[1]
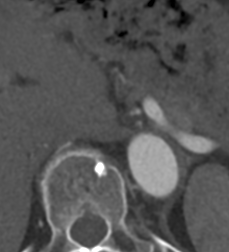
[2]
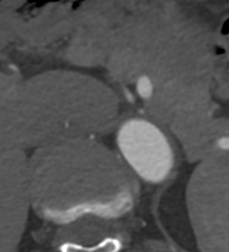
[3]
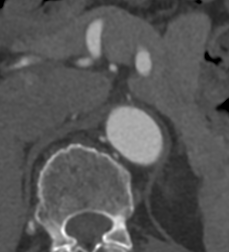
CT angiography of the aorta, axial stack going downward.
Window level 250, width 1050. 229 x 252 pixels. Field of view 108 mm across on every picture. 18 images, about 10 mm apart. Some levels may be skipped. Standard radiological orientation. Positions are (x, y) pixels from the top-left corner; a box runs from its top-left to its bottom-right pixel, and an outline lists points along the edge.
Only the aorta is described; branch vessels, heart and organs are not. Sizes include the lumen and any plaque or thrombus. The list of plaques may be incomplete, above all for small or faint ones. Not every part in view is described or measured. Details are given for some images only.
Image 3. Aorta (107, 105)-(161, 164): single lumen, without aneurysm or stenosis, short axis about 22 mm (oblique cut).
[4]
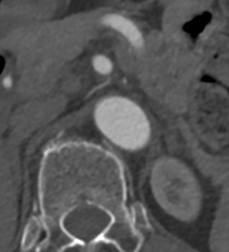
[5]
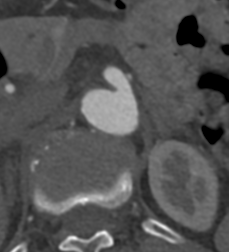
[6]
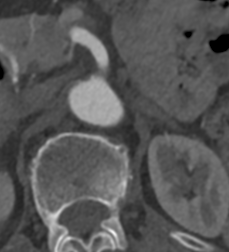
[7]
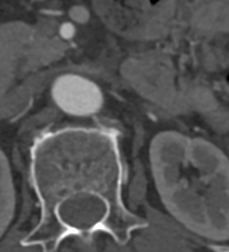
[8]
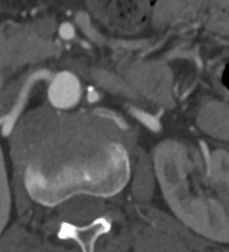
Image 4. Aorta (94, 97)-(150, 148): not aneurysmal, dissected or narrowed, about 21 mm wide, cut at a slant.
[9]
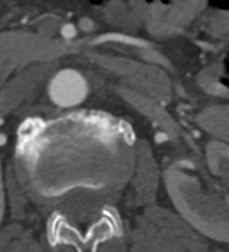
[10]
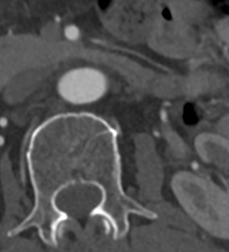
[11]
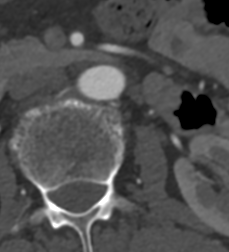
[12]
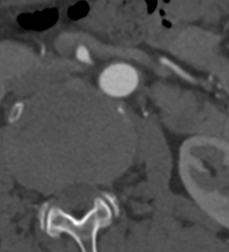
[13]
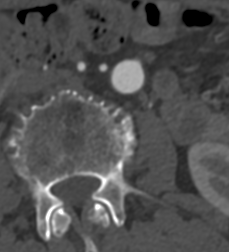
Image 13. Abdominal aorta (111, 60)-(143, 93): single lumen, without aneurysm or stenosis, about 16 mm across.
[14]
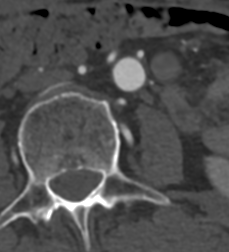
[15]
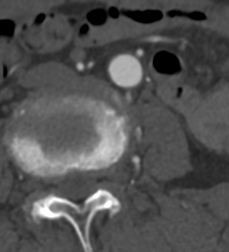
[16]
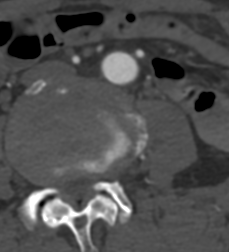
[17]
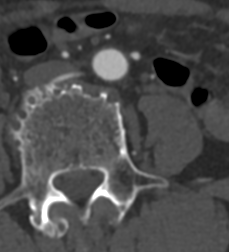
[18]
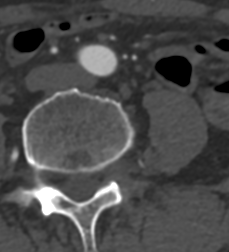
Image 14. Abdominal aorta (113, 57)-(144, 90): not aneurysmal, dissected or narrowed, diameter about 16 mm.
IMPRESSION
No aneurysm, dissection or stenosis on these images.